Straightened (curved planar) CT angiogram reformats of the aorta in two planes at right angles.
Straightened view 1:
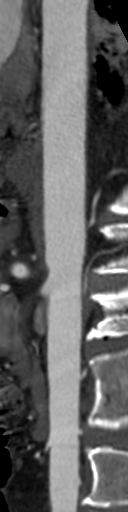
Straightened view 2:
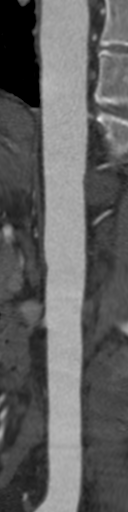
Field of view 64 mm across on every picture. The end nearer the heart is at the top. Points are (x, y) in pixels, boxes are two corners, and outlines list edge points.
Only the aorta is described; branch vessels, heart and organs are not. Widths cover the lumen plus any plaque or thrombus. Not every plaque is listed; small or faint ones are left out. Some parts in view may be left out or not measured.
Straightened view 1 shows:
Aorta from the descending thoracic part to the abdominal part (42, 0)-(88, 511): single lumen, without aneurysm or stenosis, greatest width here about 22 mm.
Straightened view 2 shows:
Aorta from the descending thoracic part to the abdominal part (35, 0)-(88, 511): not aneurysmal, dissected or narrowed, greatest width here about 24 mm.
Summary:
No aneurysm, dissection or stenosis here.